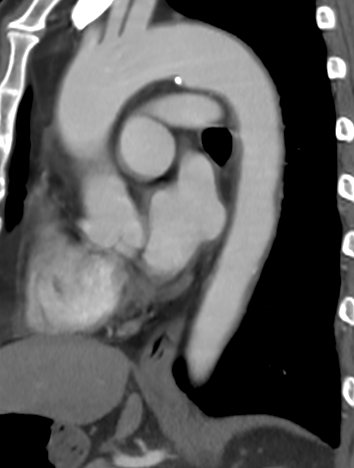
Oblique sagittal (candy-cane) CT angiography reformat of the thoracic aorta.
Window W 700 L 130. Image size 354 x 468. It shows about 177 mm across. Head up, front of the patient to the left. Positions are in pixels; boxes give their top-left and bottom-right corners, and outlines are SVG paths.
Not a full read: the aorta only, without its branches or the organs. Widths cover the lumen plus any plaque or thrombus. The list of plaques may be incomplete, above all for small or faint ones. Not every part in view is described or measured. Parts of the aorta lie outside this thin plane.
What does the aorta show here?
Aorta from the ascending part to the descending thoracic part: x1=58 y1=22 x2=282 y2=386
- finding: single lumen, without aneurysm or stenosis
- size: up to about 32 mm wide on this picture
- non-calcified wall material: outline M199 370L207 371L206 378L202 381L194 378Z; outline M269 239L271 244L260 267L257 268L260 274L253 283V290L248 294L247 303L240 313L239 322L232 328V332L228 335L229 339L222 343L224 333L236 316L245 286L255 271L257 260Z; outline M279 153L282 154L281 183L278 193V215L274 218L272 197Z
- wall calcification: (x=178, y=80)